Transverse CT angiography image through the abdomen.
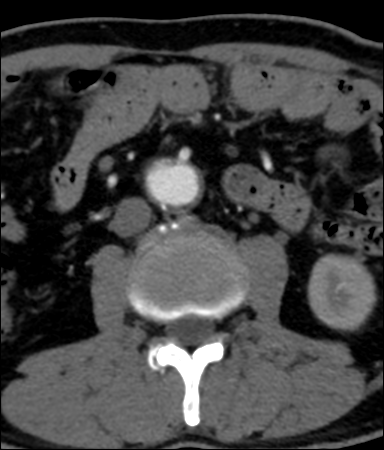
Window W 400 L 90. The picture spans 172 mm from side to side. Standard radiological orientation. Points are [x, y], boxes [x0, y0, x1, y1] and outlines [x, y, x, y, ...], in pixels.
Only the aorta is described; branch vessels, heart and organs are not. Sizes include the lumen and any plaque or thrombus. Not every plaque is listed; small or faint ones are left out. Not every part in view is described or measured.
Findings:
Abdominal aorta [140, 155, 204, 212]: wider than usual, about 28 mm across. Lumen: outline [177, 161, 183, 162, 194, 171, 197, 177, 197, 192, 192, 200, 186, 203, 168, 203, 167, 206, 162, 206, 149, 190, 147, 176, 156, 164, 164, 162, 165, 165, 176, 165]. Non-calcified wall material: [148, 165], along the right anterior wall; [201, 182], along the left wall.
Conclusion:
Mild dilatation of the abdominal aorta. Atherosclerosis, with non-calcified plaque or thrombus.